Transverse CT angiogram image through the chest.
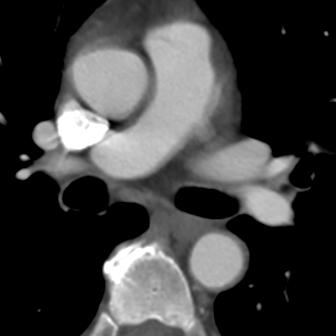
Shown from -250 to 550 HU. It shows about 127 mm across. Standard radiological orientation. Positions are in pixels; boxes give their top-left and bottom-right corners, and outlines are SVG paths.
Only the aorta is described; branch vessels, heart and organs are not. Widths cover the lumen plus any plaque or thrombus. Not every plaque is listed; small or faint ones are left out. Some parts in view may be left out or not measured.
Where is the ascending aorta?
x1=72 y1=37 x2=148 y2=116.
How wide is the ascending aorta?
Measuring 31 by 29 mm.
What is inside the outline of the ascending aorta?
Patent lumen: near 310 HU.
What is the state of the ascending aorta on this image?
No aneurysm, dissection or stenosis.
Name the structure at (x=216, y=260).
Patent lumen of the descending aorta.
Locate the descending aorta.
x1=190 y1=234 x2=242 y2=288.
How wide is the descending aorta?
About 20 mm across.
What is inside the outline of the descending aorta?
Patent lumen: near 310 HU.
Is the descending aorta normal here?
No aneurysm, dissection or stenosis.